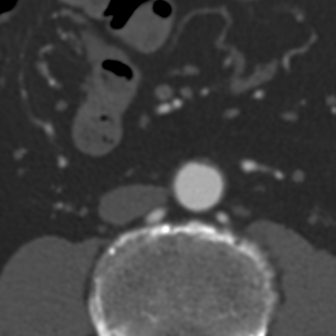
CT angiogram of the abdomen, axial slice.
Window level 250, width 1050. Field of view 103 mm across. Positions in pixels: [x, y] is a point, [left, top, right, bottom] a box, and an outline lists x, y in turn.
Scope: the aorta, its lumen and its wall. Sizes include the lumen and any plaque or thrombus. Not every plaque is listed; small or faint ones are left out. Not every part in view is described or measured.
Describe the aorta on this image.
Abdominal aorta [176, 164, 221, 209]: not aneurysmal, dissected or narrowed, diameter about 15 mm.